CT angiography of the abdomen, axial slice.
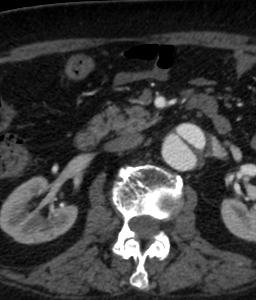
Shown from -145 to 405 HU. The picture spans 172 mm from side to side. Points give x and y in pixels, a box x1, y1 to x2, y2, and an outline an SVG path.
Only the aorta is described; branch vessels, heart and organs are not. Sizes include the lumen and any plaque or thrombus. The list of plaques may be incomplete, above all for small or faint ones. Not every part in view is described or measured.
Findings:
Abdominal aorta x1=163 y1=124 x2=204 y2=170: dissection, with two lumens, 32 x 27 mm. True lumen: outline M183 124L194 125L201 131L204 138V144L201 148L196 147L177 132V128Z, along the left anterior wall, near 270 HU. False lumen: outline M171 134L177 135L194 155L195 162L190 168L184 170L178 169L165 160L163 156V146Z, along the right posterior wall, about 250 HU. Non-calcified wall material: (x=198, y=153), on the left side, near 60 HU.
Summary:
Dissection of the abdominal aorta.